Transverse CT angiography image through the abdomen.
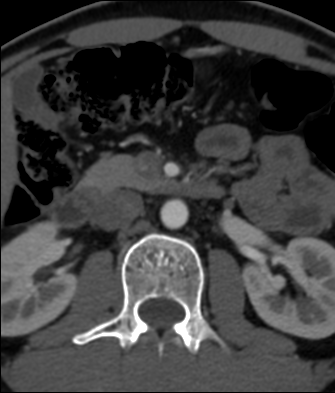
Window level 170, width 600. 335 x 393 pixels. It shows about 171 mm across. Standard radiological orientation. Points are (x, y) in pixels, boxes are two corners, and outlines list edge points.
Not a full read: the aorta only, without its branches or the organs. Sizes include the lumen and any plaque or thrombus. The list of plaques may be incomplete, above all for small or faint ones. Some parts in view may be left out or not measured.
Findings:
Abdominal aorta (162, 200)-(186, 227): normal, about 14 mm across.
Summary:
Normal aorta here.